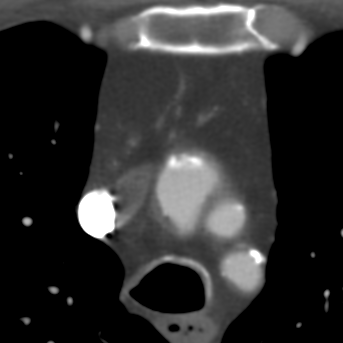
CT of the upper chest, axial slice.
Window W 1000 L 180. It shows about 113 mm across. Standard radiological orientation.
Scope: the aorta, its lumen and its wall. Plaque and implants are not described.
Aortic parts shown: aortic arch.
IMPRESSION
Arterial phase. Attenuation in the aorta is near 390 HU. No aneurysm or dissection.